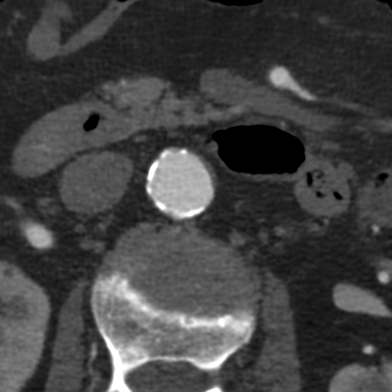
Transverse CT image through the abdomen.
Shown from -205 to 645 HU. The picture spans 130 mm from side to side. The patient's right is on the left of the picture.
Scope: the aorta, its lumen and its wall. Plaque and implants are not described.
In view: abdominal aorta.
Contrast-enhanced, arterial phase. The aortic blood measures about 380 HU.